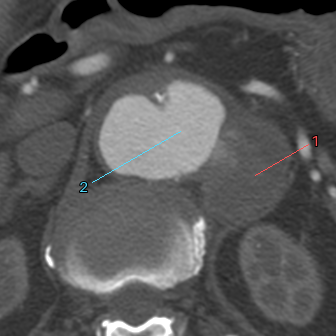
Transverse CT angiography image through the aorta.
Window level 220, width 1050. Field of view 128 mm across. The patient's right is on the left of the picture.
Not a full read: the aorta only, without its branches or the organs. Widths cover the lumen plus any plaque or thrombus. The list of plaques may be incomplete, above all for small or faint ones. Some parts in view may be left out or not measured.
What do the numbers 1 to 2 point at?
1. Non-calcified plaque or thrombus in the aorta.
2. Contrast-filled lumen of the aorta.
Aneurysm of the aorta. Calcified and non-calcified wall material.